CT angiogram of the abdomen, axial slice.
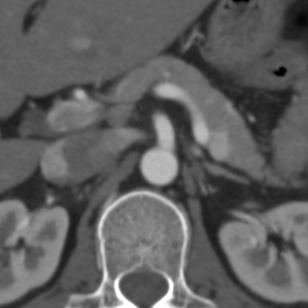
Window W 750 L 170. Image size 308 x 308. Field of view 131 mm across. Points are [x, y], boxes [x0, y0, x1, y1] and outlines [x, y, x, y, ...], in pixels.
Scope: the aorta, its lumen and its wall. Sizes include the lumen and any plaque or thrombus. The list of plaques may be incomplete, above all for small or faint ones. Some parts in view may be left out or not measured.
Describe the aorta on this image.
Abdominal aorta: outline [162, 143, 168, 143, 172, 147, 176, 162, 175, 175, 167, 183, 153, 183, 144, 176, 141, 161, 148, 151, 156, 149]
- finding: unremarkable
- size: measuring 17 by 15 mm